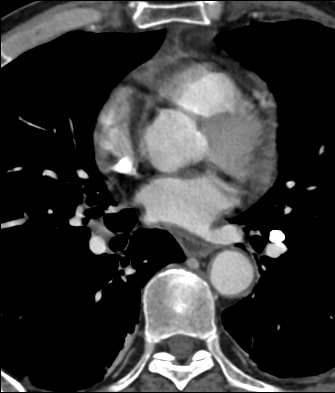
CT angiogram of the chest, axial slice.
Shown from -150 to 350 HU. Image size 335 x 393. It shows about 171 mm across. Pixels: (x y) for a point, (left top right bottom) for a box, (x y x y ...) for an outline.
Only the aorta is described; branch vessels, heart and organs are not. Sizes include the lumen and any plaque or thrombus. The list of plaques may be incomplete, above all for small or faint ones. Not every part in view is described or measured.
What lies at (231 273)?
Lumen of the descending aorta.
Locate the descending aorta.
Outline (226 250 241 250 247 253 256 265 256 280 244 294 225 295 211 281 212 262).
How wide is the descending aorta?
Measuring 24 by 24 mm.
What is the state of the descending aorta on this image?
Single lumen, without aneurysm or stenosis.
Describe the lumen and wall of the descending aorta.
Lumen: outline (224 252 241 254 252 270 252 277 248 284 232 294 219 291 211 281 212 265 216 257). Non-calcified wall material: outline (243 252 253 259 256 265 255 271 242 255), on the left anterior side, near 40 HU.